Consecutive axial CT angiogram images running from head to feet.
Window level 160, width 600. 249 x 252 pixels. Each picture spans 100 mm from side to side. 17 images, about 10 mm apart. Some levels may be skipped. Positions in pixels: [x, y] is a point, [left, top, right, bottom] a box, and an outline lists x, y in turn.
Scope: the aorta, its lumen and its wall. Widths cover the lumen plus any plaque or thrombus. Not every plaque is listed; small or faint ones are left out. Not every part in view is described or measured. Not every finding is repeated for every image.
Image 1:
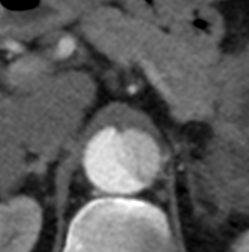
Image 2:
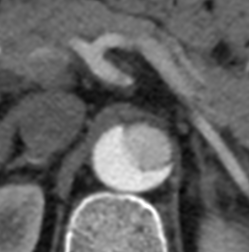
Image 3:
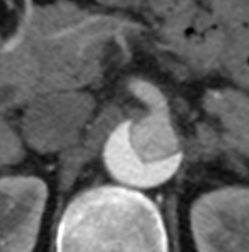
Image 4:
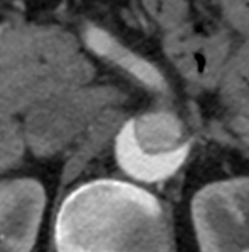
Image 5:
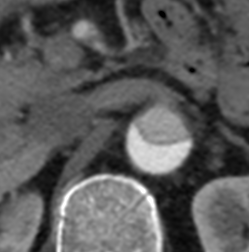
Image 5. Aorta [126, 104, 191, 173]: dissected, with a true and a false lumen, diameter about 26 mm. True lumen: [161, 125], on the anterior side. False lumen: [155, 157], on the posterior side, near 360 HU.
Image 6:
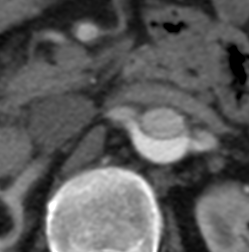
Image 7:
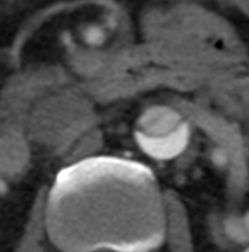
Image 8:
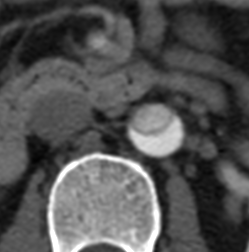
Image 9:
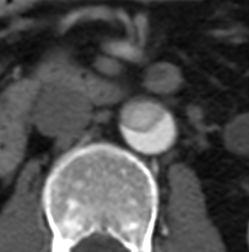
Image 7. Aorta [136, 108, 189, 158]: dissection, diameter about 21 mm. True lumen: [160, 120], along the anterior wall. False lumen: [163, 146], on the posterior side, near 340 HU.
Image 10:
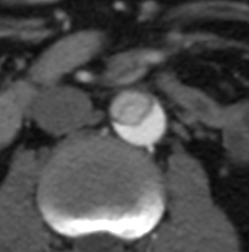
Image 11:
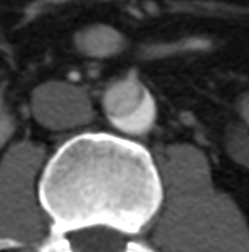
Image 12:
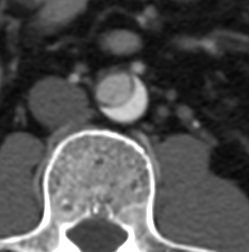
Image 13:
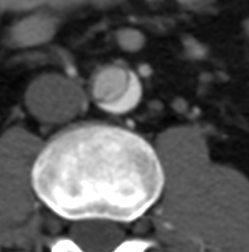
Image 11. Abdominal aorta [103, 79, 154, 133]: dissection, with two lumens, measuring 24 by 19 mm. True lumen: [122, 99], on the right anterior side. False lumen: [138, 122], on the left posterior side, near 330 HU.
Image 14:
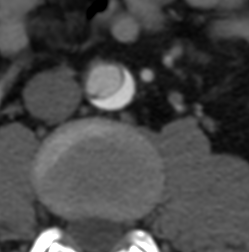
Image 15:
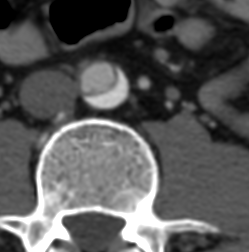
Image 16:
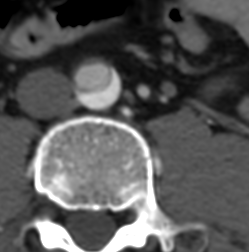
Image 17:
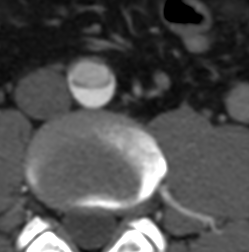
Image 14. Abdominal aorta [88, 66, 134, 108]: dissection, with two lumens, diameter about 18 mm. True lumen: [105, 80], along the right anterior wall. False lumen: [120, 98], on the left posterior side, about 320 HU.
IMPRESSION
Dissection of the aorta, seen from images 1 to 17, widest on image 3 (short axis about 29 mm).